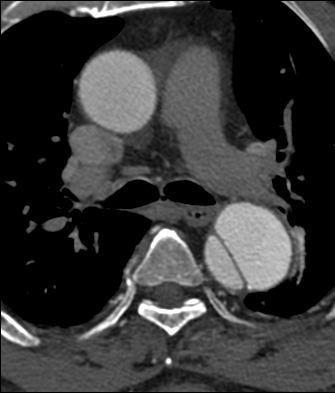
Axial CT angiogram image of the chest.
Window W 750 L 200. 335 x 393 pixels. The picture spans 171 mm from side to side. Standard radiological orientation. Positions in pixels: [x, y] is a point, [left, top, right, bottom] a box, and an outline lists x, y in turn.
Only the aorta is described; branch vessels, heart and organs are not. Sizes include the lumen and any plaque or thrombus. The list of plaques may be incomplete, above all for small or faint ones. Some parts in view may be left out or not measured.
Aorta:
Ascending aorta [81, 52, 154, 130]: borderline in width, below aneurysm size; no dissection or stenosis, about 39 mm across.
Descending aorta [204, 202, 292, 290]: aneurysm with dissection, diameter about 45 mm. True lumen: outline [210, 234, 219, 237, 230, 251, 228, 254, 233, 256, 247, 273, 252, 285, 245, 281, 241, 289, 231, 290, 223, 278, 217, 274, 215, 267, 204, 254, 204, 245], along the right posterior wall, about 300 HU. False lumen: outline [236, 202, 249, 202, 273, 212, 282, 223, 291, 241, 291, 261, 287, 273, 280, 281, 267, 289, 260, 290, 255, 285, 216, 232, 217, 214, 227, 204], near 350 HU.
Summary:
Borderline calibre of the ascending aorta. Aneurysm with dissection of the descending aorta. The ascending aorta is spared here and on the rest of the scan: Stanford type B.